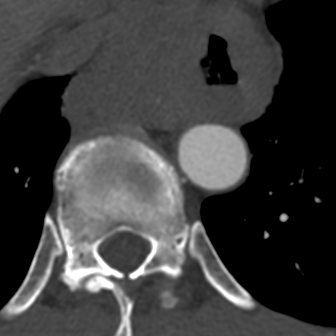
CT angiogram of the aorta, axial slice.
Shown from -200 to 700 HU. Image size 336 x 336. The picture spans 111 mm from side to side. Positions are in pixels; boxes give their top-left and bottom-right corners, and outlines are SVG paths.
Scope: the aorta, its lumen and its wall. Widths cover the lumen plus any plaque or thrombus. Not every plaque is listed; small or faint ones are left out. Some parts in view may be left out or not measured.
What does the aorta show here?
Aorta x1=180 y1=125 x2=245 y2=189: no aneurysm, dissection or stenosis, about 22 mm across. Contrast-filled lumen: about 380 HU.